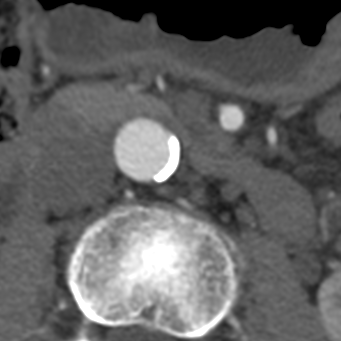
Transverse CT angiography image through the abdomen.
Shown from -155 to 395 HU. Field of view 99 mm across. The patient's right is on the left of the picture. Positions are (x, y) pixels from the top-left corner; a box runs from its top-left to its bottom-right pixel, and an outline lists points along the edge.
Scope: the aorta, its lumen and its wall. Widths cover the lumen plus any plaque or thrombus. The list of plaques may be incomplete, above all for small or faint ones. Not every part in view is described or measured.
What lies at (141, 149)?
Lumen of the abdominal aorta.
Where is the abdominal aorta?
(116, 119)-(179, 180).
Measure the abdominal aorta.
20 x 18 mm.
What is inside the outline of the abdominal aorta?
Lumen: about 270 HU. Wall calcification: (173, 162), on the left side.
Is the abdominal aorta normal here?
Single lumen, without aneurysm or stenosis.